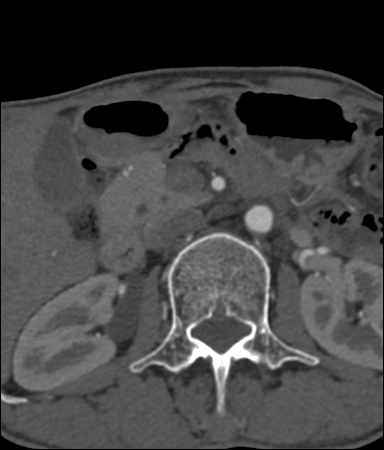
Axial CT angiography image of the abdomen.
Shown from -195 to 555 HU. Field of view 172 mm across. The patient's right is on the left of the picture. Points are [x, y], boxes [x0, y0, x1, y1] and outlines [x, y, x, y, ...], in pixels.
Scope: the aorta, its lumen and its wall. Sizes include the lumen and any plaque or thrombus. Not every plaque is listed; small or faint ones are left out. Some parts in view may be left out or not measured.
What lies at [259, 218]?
Lumen of the abdominal aorta.
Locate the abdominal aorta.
[246, 207, 270, 230].
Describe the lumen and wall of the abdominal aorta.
Lumen: about 300 HU.
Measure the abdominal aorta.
About 11 mm across.
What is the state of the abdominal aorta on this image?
No aneurysm, dissection or stenosis.